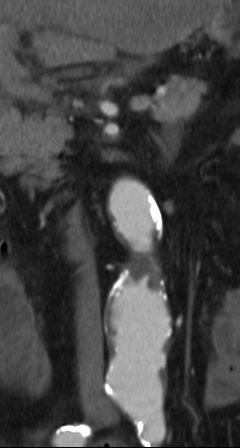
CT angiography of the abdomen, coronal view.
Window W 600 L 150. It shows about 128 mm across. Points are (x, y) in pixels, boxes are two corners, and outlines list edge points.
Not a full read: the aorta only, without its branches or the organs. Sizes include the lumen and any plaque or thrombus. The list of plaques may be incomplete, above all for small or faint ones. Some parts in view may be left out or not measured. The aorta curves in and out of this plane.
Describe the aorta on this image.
Abdominal aorta (110, 180)-(162, 229): not aneurysmal, dissected or narrowed, greatest width here about 23 mm. Calcified plaque: (156, 212).
Abdominal aorta (103, 253)-(170, 412): aneurysmal, up to about 33 mm wide on this picture. Contrast-filled lumen: outline (144, 277) (147, 288) (163, 298) (168, 321) (168, 337) (162, 345) (164, 363) (157, 371) (161, 411) (127, 412) (114, 400) (116, 392) (106, 379) (119, 348) (113, 339) (117, 334) (112, 323) (113, 303) (129, 280) (137, 284), about 250 HU. Non-calcified plaque or thrombus: outline (110, 296) (113, 297) (111, 323) (116, 331) (112, 338) (113, 346) (105, 338) (109, 333) (106, 331) (104, 315) (108, 311) (106, 308); outline (138, 253) (153, 254) (152, 260) (159, 272) (157, 274) (157, 285) (159, 286) (157, 291) (148, 288) (147, 276) (141, 278) (137, 283) (130, 278) (127, 283) (124, 282) (132, 266) (130, 262) (134, 259) (133, 256); (162, 376). Calcified plaque: (108, 389); (119, 282).